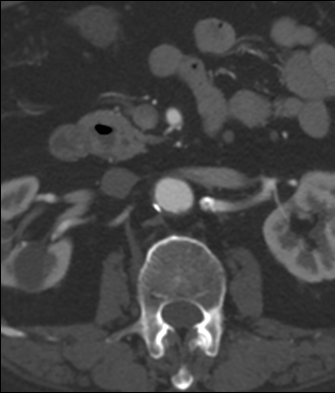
Axial CT angiography image of the abdomen.
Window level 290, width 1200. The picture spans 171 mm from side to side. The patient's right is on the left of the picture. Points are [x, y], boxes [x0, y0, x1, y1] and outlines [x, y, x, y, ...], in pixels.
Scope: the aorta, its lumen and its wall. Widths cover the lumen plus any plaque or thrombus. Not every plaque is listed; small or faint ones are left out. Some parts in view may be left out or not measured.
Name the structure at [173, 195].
Contrast-filled lumen of the abdominal aorta.
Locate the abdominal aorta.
Outline [164, 179, 182, 182, 188, 188, 190, 194, 188, 206, 177, 210, 156, 209, 157, 185].
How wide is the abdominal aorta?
Measuring 19 by 16 mm.
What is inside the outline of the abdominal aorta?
Contrast-filled lumen: near 470 HU. Wall calcification: [156, 206], along the right posterior wall.
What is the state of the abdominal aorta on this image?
Single lumen, without aneurysm or stenosis.